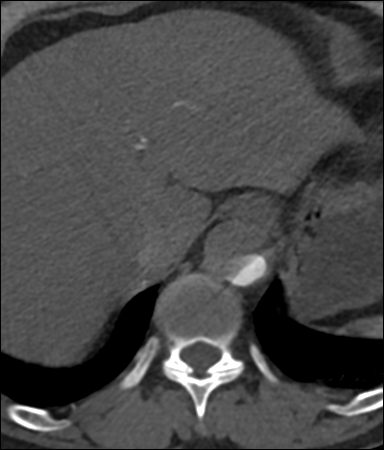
Axial CT angiography image of the aorta.
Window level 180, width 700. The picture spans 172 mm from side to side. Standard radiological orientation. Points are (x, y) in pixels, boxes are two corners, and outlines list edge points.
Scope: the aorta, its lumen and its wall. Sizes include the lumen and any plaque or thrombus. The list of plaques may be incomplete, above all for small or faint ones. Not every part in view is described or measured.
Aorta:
Aorta (204, 221)-(275, 288): dissected, with a true and a false lumen, 33 x 29 mm. True lumen: (254, 268), on the left posterior side. False lumen: (228, 247), around most of the circumference, near 70 HU.
Impression:
Dissection of the aorta.